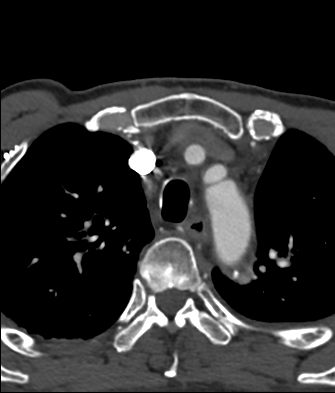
Transverse CT angiogram image through the upper chest.
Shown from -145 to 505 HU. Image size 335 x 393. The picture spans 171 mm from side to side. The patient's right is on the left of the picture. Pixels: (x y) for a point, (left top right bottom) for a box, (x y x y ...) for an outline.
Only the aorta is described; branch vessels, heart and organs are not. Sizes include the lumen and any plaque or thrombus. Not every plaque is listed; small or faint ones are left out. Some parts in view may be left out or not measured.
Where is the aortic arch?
(207 166 248 260).
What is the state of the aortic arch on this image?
Unremarkable.
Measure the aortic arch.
Cut lengthwise, about 18 mm wide.
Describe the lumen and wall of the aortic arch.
Patent lumen: near 310 HU.